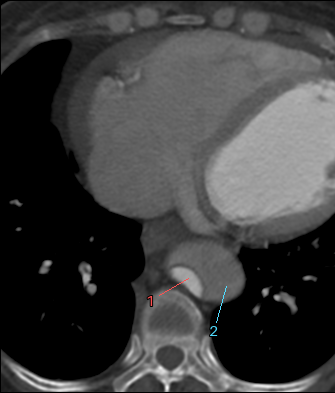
Axial CT angiography image of the chest.
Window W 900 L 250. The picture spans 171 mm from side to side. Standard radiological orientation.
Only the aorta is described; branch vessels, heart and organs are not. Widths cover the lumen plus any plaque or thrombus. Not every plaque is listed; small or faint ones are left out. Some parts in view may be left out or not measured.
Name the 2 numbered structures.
1. True lumen of the descending thoracic aorta.
2. False lumen of the descending thoracic aorta.
Dissection of the descending thoracic aorta.